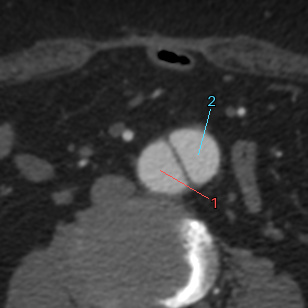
CT angiography of the abdomen, axial slice.
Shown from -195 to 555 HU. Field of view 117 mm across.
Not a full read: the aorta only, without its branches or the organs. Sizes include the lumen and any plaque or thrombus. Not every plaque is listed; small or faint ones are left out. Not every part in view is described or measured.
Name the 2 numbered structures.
1. False lumen of the abdominal aorta.
2. True lumen of the abdominal aorta.
Dissection of the abdominal aorta.